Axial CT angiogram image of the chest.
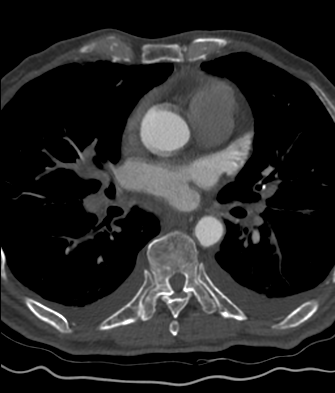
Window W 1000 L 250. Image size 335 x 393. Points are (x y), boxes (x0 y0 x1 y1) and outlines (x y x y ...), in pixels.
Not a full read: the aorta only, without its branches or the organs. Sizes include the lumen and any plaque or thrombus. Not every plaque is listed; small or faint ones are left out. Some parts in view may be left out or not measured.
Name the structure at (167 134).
Patent lumen of the proximal ascending aorta.
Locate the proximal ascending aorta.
Outline (158 103 163 103 174 110 185 121 189 129 188 141 175 154 168 156 157 155 149 151 140 139 141 117 151 106).
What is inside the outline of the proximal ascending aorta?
Patent lumen: about 440 HU.
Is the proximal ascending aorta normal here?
No dissection or stenosis seen.
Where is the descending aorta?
Outline (204 215 215 216 223 225 223 233 220 239 208 247 202 245 194 235 194 228 198 220).
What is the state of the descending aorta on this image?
Not aneurysmal, dissected or narrowed.
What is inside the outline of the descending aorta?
Patent lumen: near 470 HU.